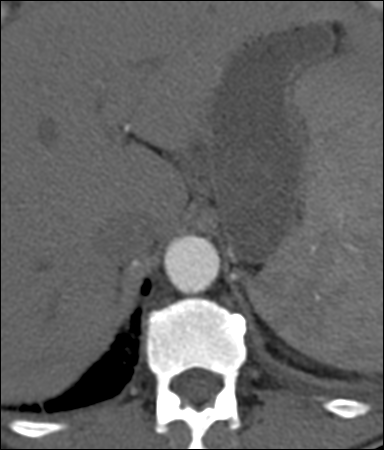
Transverse CT angiography image through the aorta.
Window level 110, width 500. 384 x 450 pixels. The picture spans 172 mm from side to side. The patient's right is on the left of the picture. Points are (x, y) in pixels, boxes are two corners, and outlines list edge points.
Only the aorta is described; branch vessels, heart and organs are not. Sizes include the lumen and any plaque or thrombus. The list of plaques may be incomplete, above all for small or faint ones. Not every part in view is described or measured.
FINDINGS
Aorta (165, 237)-(218, 291): no aneurysm, dissection or stenosis, diameter about 24 mm.
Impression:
No aneurysm, dissection or stenosis here.